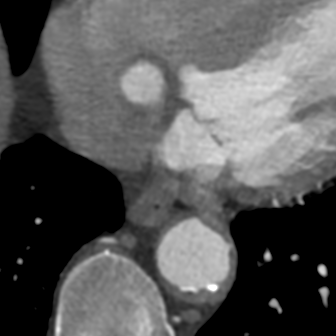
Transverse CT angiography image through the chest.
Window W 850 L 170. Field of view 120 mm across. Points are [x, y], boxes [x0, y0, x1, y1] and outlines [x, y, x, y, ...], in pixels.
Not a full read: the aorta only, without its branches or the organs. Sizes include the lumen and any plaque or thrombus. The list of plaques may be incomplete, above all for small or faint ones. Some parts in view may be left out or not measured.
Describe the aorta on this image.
Descending aorta: [157, 214, 234, 302]
- finding: mildly dilated
- size: measuring 33 by 28 mm
- lumen: outline [192, 218, 217, 232, 230, 245, 227, 253, 229, 270, 225, 278, 217, 283, 207, 280, 199, 288, 172, 284, 160, 272, 157, 257, 158, 246, 166, 232], about 350 HU
- non-calcified plaque or thrombus: outline [200, 289, 207, 293, 208, 300, 189, 302, 188, 296, 196, 296], on the posterior side; outline [200, 214, 217, 221, 229, 233, 231, 240, 226, 242, 217, 231, 206, 226, 198, 218], on the left anterior side; outline [230, 270, 234, 272, 234, 280, 220, 296, 218, 289], on the left posterior side
- wall calcification: [213, 287], on the left posterior side